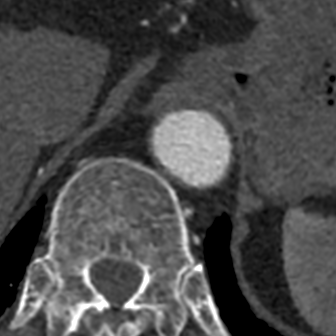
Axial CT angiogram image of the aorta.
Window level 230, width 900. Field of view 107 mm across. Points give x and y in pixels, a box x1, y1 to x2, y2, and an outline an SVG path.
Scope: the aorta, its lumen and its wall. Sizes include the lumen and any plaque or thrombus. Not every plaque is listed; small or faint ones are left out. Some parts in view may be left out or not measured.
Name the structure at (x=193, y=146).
Contrast-filled lumen of the aorta.
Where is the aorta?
Outline M182 110L210 114L225 129L229 161L223 173L209 185L187 183L154 153V129L167 114Z.
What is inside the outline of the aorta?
Contrast-filled lumen: near 410 HU.
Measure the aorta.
26 x 22 mm.
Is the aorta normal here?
Single lumen, without aneurysm or stenosis.